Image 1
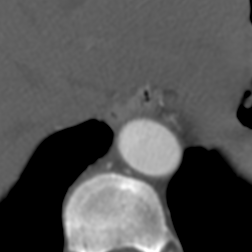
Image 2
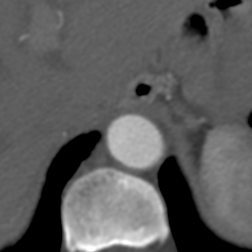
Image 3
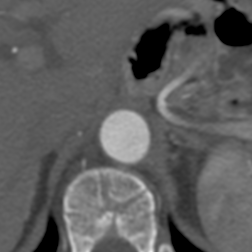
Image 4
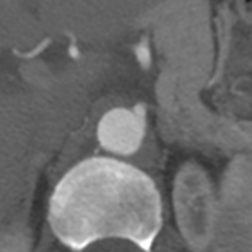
Axial CT angiogram series of the aorta from top to bottom.
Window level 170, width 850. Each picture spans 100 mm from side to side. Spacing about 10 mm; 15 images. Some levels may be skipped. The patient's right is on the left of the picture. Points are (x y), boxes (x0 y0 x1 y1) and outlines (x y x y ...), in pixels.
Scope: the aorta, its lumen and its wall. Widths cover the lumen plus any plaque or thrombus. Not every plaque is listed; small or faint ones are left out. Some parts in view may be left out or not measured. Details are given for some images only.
Image 2. Aorta (108 116 161 167): not aneurysmal, dissected or narrowed, measuring 23 by 20 mm.
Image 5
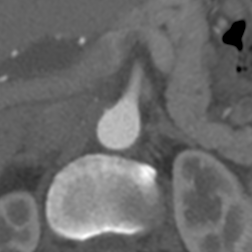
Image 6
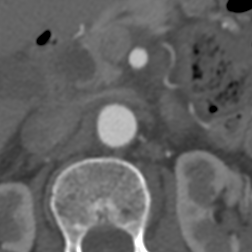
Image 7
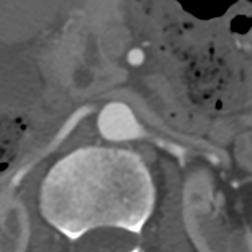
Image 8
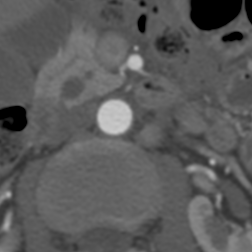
Image 6. Abdominal aorta (98 106 134 145): single lumen, without aneurysm or stenosis, measuring 16 by 15 mm.
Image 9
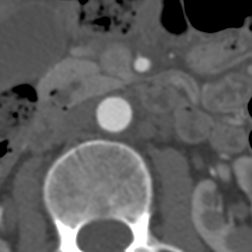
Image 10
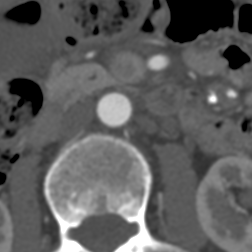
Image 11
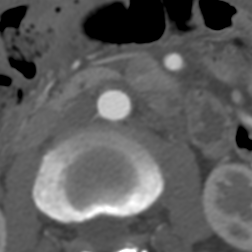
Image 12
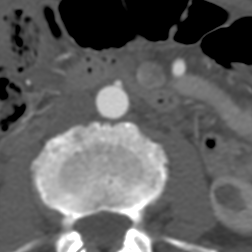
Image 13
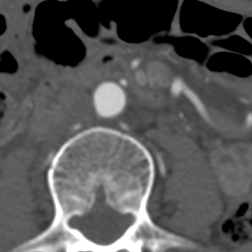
Image 11. Abdominal aorta (98 91 129 118): single lumen, without aneurysm or stenosis, 13 x 11 mm.
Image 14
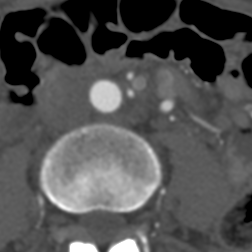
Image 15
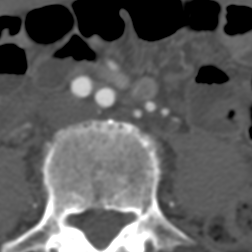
Image 15. Right iliac artery (73 77 90 95): no aneurysm, dissection or stenosis, 8 x 7 mm. Left iliac artery (98 89 112 105): not aneurysmal, dissected or narrowed, short axis about 6 mm (oblique cut).
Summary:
No aneurysm, dissection or stenosis on these images.